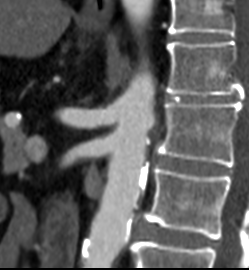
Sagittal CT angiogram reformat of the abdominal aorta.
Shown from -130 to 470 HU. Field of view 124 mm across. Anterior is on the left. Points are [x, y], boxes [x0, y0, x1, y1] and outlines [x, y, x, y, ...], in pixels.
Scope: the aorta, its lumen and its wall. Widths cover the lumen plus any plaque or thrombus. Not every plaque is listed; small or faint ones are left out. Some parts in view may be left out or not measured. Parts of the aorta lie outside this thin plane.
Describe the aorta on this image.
Aorta from the diaphragm to the abdominal part outline [137, 77, 149, 77, 153, 91, 153, 122, 145, 133, 149, 144, 143, 155, 148, 164, 147, 183, 137, 198, 137, 209, 132, 210, 125, 244, 109, 267, 84, 267, 83, 242, 91, 234, 109, 183, 110, 135, 119, 126, 113, 121, 118, 100]: single lumen, without aneurysm or stenosis, up to about 19 mm wide on this picture. Calcified plaque: [86, 243]; [126, 238]; [129, 223]; [143, 180].